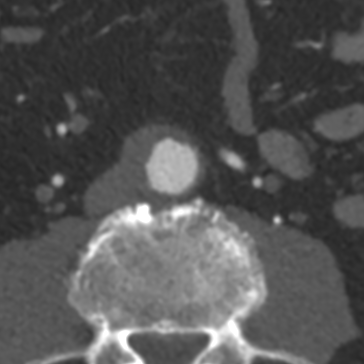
CT angiography of the abdomen, axial slice.
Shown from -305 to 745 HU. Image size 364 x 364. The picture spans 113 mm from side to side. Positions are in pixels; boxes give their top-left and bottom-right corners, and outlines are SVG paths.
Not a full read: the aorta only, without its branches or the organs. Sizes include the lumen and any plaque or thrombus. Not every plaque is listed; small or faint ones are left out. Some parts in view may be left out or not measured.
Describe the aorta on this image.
Abdominal aorta x1=122 y1=123 x2=203 y2=196: non-enhancing wall thickening beside the lumen, 26 x 23 mm. Contrast-filled lumen: outline M166 138L188 145L197 159L192 183L179 194L154 189L146 170L154 146Z, on the left posterior side, taking 45% of the vessel's area. Wall thickening: (x=137, y=149), along the right anterior wall, about 60 HU.